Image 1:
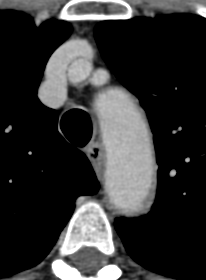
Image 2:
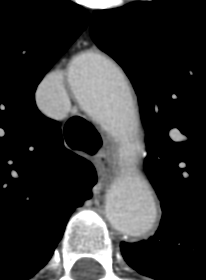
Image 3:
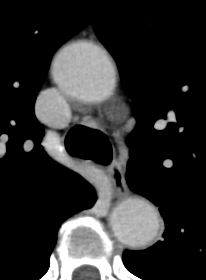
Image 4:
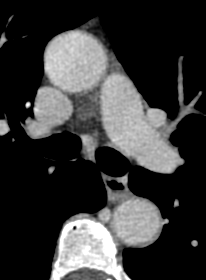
CT of the aorta, axial stack going downward.
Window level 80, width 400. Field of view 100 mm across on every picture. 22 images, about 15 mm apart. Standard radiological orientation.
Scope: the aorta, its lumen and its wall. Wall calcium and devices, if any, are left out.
Images 1 to 4: ascending aorta, aortic arch and descending aorta.
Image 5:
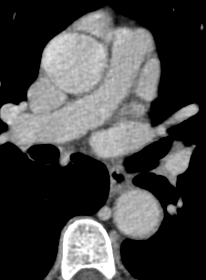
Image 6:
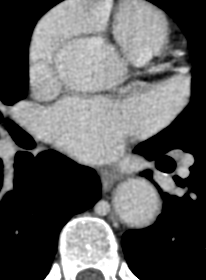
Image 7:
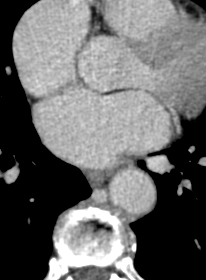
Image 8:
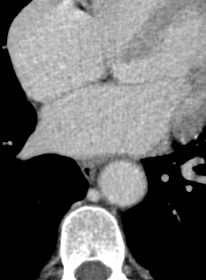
Images 5-8 pass through the ascending aorta and descending aorta.
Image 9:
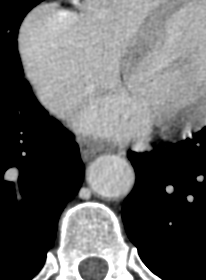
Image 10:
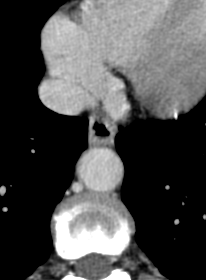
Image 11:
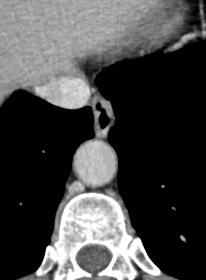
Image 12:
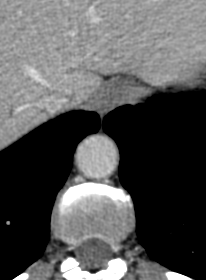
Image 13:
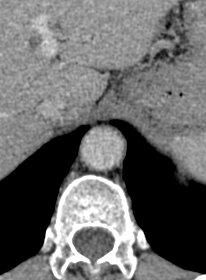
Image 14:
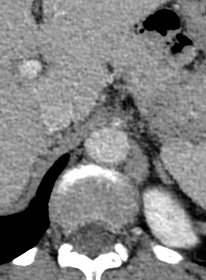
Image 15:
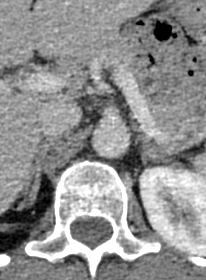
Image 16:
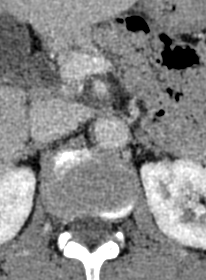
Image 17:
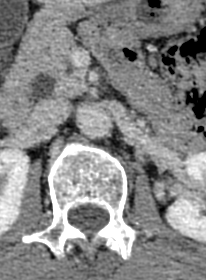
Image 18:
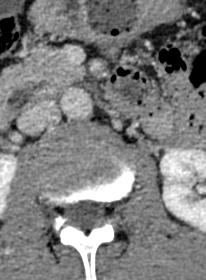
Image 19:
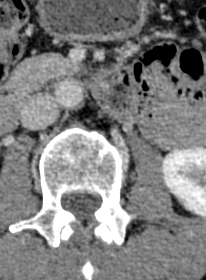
Images 16-19 pass through the abdominal aorta.
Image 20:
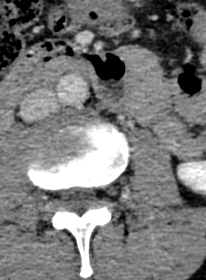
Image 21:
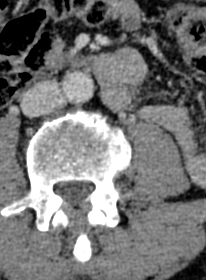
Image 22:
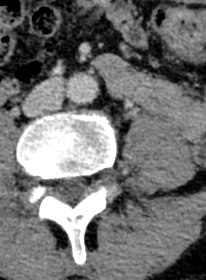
Images 20-22 pass through the abdominal aorta and aortic bifurcation.
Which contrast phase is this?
This is a venous-phase CT. The aortic blood measures about 160 HU.
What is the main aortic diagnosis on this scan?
No aneurysm or dissection.